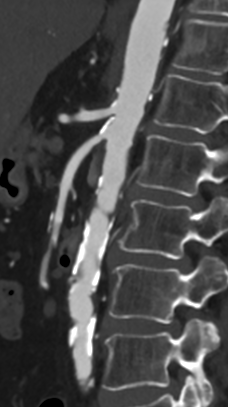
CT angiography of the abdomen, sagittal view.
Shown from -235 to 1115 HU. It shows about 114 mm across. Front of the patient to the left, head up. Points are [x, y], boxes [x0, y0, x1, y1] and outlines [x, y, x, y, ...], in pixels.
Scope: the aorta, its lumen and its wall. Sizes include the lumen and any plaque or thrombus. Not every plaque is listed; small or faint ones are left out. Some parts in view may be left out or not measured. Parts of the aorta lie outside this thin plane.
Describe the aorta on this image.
Aorta from the descending thoracic part to the abdominal part outline [140, 0, 178, 0, 168, 21, 171, 35, 157, 65, 152, 99, 144, 107, 128, 151, 121, 197, 112, 214, 115, 219, 99, 264, 96, 289, 90, 296, 96, 317, 93, 356, 73, 356, 69, 278, 83, 221, 97, 196, 105, 154, 101, 128, 121, 79, 130, 23]: not aneurysmal, dissected or narrowed, up to about 20 mm wide on this picture. Lumen: outline [140, 0, 175, 4, 89, 278, 93, 312, 85, 326, 86, 355, 73, 356, 79, 332, 67, 300, 82, 280, 69, 278, 78, 274, 88, 217, 104, 180, 110, 140, 101, 135, 117, 118, 106, 117, 105, 110, 117, 102]. Calcified plaque: [72, 290]; [74, 331]; [86, 232]; [90, 328]; [95, 281]; [104, 128].